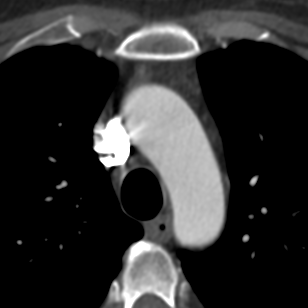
Transverse CT angiogram image through the upper chest.
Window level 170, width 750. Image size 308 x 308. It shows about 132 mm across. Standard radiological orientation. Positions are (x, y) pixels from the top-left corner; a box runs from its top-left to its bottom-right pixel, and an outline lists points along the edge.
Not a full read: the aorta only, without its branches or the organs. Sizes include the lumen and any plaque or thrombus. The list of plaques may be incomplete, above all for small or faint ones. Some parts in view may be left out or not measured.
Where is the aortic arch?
Outline (144, 85) (167, 88) (184, 101) (197, 118) (216, 162) (222, 184) (222, 223) (217, 234) (200, 245) (187, 245) (176, 237) (173, 206) (164, 179) (154, 163) (129, 140) (125, 130) (123, 106) (126, 98) (136, 88).
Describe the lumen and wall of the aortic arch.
Contrast-filled lumen: near 340 HU.
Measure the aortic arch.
Seen along its length, about 28 mm in width.
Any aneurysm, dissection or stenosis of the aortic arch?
No aneurysm, dissection or stenosis.